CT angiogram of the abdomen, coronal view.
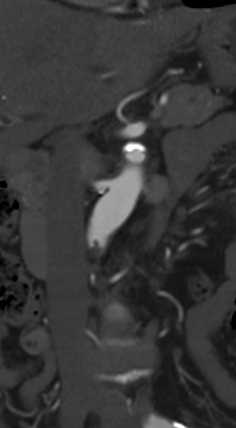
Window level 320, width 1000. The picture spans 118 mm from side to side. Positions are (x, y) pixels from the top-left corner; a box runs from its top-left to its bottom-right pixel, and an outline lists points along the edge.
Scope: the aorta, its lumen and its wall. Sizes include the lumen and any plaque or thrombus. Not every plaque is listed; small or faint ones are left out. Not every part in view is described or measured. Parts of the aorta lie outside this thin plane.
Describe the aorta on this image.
[{"segment": "abdominal aorta", "location": "outline (129, 144) (139, 144) (146, 149) (144, 160) (137, 164) (141, 169) (142, 188) (138, 192) (130, 213) (117, 228) (108, 234) (105, 243) (100, 243) (99, 240) (88, 235) (91, 217) (96, 202) (106, 192) (104, 189) (106, 181) (114, 179) (129, 165) (130, 162) (123, 152)", "finding": "no aneurysm, dissection or stenosis", "size": "up to about 16 mm wide on this picture", "wall calcification": "(129, 147)"}]